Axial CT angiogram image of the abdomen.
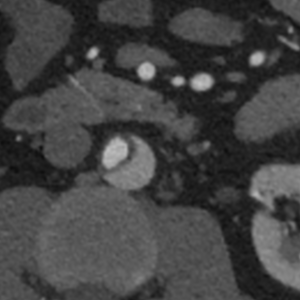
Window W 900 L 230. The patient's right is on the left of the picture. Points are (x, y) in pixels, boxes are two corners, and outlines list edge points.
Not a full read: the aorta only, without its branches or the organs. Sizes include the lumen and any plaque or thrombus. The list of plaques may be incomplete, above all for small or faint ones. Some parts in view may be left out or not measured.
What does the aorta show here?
Abdominal aorta: (102, 139)-(154, 189)
- finding: dissection
- true lumen: outline (112, 139) (124, 139) (126, 156) (116, 166) (107, 168) (102, 163) (102, 153), on the right anterior side
- false lumen: (136, 172), along the left posterior wall, about 240 HU